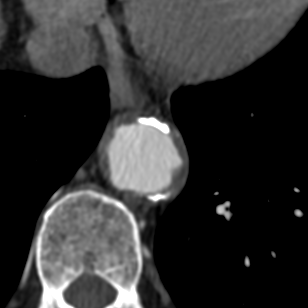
Transverse CT angiography image through the chest.
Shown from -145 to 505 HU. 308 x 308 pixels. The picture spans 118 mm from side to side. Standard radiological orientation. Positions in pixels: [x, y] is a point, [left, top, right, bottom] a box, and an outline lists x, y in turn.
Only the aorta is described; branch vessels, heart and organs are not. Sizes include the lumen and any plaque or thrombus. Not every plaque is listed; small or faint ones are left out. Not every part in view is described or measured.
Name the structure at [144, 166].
Patent lumen of the descending thoracic aorta.
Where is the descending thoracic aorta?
Outline [130, 112, 160, 115, 180, 133, 187, 171, 176, 193, 167, 200, 148, 200, 125, 191, 102, 168, 102, 137, 118, 117].
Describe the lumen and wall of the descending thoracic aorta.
Patent lumen: outline [120, 126, 129, 126, 129, 134, 133, 126, 155, 129, 171, 140, 180, 157, 180, 165, 171, 170, 167, 186, 141, 193, 134, 189, 119, 188, 113, 182, 108, 147, 116, 128]. Non-calcified plaque or thrombus: [126, 119], along the right anterior wall; [178, 177], on the left side. Wall calcification: [155, 123], along the left anterior wall; [157, 197], on the posterior side.
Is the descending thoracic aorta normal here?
Mildly dilated; no dissection or stenosis.
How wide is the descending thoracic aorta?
About 34 mm across.